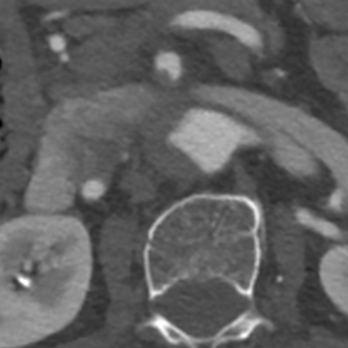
Axial CT angiogram image of the abdomen.
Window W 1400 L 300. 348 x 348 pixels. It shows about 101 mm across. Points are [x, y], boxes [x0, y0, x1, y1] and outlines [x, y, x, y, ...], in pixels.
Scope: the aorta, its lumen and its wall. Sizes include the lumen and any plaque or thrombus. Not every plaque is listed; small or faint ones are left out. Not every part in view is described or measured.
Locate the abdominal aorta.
[144, 107, 249, 178].
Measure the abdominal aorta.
Short axis about 21 mm (oblique cut).
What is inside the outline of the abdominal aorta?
True lumen: outline [191, 107, 223, 112, 249, 129, 249, 138, 218, 171, 204, 173, 172, 143, 176, 122], along the left wall. False lumen: outline [170, 107, 184, 109, 173, 124, 171, 143, 198, 167, 198, 173, 188, 178, 158, 173, 144, 154, 144, 131, 153, 132, 149, 121], along the right wall, about 80 HU.
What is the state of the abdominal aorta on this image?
Dissection.